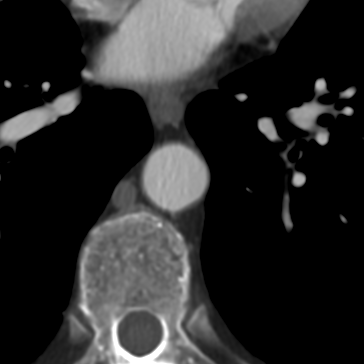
CT angiogram of the chest, axial slice.
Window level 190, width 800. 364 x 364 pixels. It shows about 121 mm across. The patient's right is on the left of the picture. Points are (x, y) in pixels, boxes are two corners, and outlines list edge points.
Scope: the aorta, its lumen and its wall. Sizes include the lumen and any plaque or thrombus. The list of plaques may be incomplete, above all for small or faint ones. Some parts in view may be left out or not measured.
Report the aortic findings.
Descending thoracic aorta (144, 146)-(204, 208): no aneurysm, dissection or stenosis, about 21 mm across. Lumen: about 310 HU.